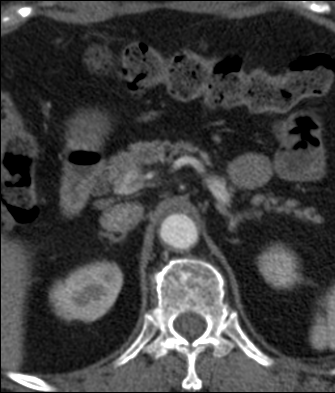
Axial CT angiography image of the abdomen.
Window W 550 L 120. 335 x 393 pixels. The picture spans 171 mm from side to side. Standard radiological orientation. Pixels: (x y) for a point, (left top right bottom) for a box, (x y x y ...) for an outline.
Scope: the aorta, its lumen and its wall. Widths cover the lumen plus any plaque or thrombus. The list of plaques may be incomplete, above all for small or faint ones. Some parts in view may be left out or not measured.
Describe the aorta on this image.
[{"segment": "abdominal aorta", "location": "(159 208 199 251)", "finding": "no aneurysm, dissection or stenosis", "size": "diameter about 22 mm", "patent lumen": "outline (175 214 185 215 190 219 197 232 195 240 186 248 169 244 160 234 161 224 168 216)", "non-calcified wall material": "(187 212), along the anterior wall, about 50 HU"}]